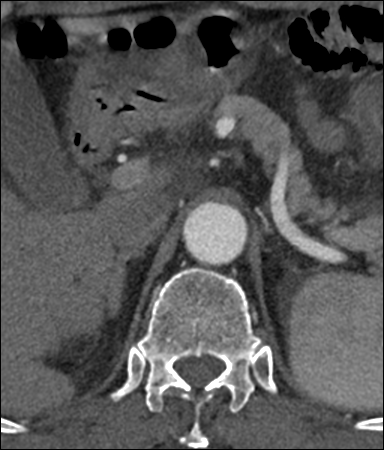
Axial CT angiography image of the aorta.
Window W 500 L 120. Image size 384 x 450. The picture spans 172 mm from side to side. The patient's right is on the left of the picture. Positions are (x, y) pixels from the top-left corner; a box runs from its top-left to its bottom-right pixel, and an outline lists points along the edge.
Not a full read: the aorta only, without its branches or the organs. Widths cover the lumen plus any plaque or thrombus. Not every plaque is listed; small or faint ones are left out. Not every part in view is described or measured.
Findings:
Aorta outline (204, 203) (227, 204) (236, 209) (245, 222) (246, 235) (242, 249) (225, 263) (201, 261) (186, 245) (183, 234) (186, 219) (192, 210): no aneurysm, dissection or stenosis, measuring 28 by 28 mm. Patent lumen: about 230 HU.
IMPRESSION
No aneurysm, dissection or stenosis here.